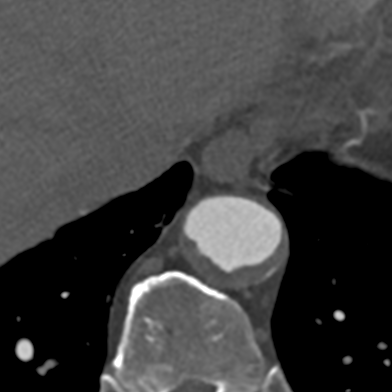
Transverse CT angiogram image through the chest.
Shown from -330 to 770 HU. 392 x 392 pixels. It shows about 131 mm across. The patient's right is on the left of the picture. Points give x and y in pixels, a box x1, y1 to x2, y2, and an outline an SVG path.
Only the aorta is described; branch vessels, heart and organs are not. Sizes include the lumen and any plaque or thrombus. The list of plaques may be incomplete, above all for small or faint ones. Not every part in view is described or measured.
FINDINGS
Descending thoracic aorta outline M227 193L258 197L281 222L283 250L279 263L255 285H218L198 269L192 258L186 234L190 212L201 201Z: wider than usual, diameter about 32 mm. Lumen: outline M213 197H240L270 211L277 218L280 229L279 242L271 254L258 263L240 265L230 271L205 255L186 234V222L201 201Z, about 450 HU. Non-calcified plaque or thrombus: (x=245, y=276), on the posterior side.
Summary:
Mild dilatation of the descending thoracic aorta. Non-calcified plaque or thrombus.